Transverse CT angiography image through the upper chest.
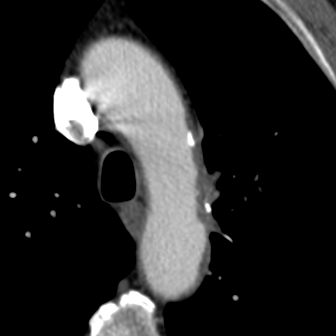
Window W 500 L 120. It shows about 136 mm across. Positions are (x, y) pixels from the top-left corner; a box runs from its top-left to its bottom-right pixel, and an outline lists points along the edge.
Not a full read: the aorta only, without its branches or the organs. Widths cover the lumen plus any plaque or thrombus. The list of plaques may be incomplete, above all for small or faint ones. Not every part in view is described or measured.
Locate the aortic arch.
Outline (109, 39) (132, 43) (162, 68) (184, 108) (184, 123) (195, 135) (190, 149) (195, 215) (205, 245) (194, 281) (177, 295) (158, 292) (146, 276) (143, 235) (151, 193) (140, 151) (129, 136) (110, 126) (85, 84) (87, 54).
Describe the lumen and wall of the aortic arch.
Contrast-filled lumen: near 230 HU. Calcified plaque: (191, 141).
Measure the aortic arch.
Seen along its length, about 29 mm in width.
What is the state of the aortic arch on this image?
No aneurysm, dissection or stenosis.